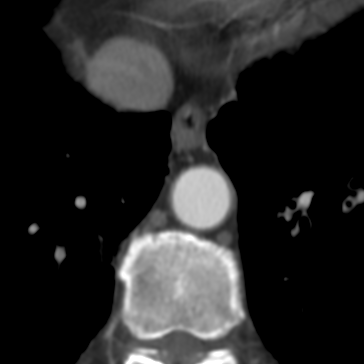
CT angiography of the chest, axial slice.
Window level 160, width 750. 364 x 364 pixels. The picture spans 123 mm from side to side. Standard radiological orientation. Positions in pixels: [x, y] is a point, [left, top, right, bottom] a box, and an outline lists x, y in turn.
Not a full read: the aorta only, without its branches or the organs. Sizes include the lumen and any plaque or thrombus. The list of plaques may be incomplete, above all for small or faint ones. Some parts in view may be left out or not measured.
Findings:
Descending thoracic aorta [174, 170, 228, 226]: no aneurysm, dissection or stenosis, measuring 20 by 19 mm.
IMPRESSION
No aneurysm, dissection or stenosis here.